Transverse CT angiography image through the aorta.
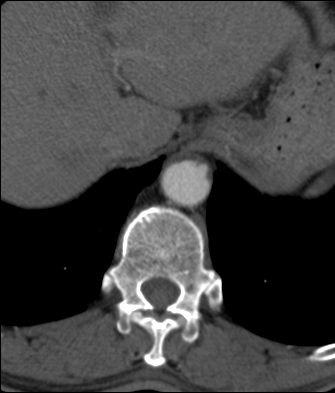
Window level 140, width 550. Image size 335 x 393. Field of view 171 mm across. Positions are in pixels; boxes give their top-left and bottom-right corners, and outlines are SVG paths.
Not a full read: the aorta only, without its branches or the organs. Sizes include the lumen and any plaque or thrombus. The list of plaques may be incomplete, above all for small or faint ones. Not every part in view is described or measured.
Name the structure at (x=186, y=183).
Lumen of the aorta.
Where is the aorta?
x1=162 y1=151 x2=210 y2=205.
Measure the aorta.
Measuring 28 by 24 mm.
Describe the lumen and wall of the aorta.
Lumen: (x=186, y=183). Non-calcified plaque or thrombus: (x=191, y=156), along the anterior wall; (x=208, y=175), on the left side.
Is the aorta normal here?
No aneurysm, dissection or stenosis.